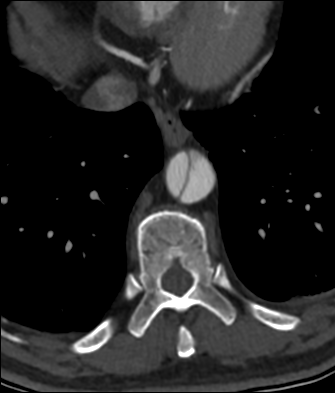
CT angiography of the aorta, axial slice.
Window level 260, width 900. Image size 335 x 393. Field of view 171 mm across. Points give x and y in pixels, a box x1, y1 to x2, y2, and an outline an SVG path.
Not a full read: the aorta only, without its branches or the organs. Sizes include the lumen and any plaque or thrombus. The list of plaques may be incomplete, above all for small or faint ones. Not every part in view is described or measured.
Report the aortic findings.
Aorta: x1=166 y1=151 x2=214 y2=202
- finding: dissected, with a true and a false lumen
- size: 27 x 25 mm
- true lumen: outline M190 151L192 153L188 181L178 197H174L166 183V168L178 152L188 153Z, on the right side, near 390 HU
- false lumen: outline M193 153H199L210 164L214 173V184L210 191L198 201L182 202L179 196L191 175V155Z, along the left wall, near 410 HU